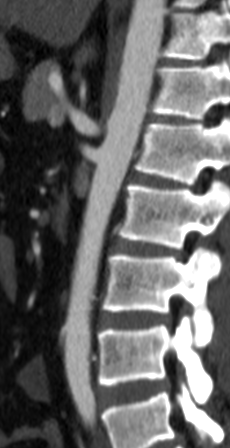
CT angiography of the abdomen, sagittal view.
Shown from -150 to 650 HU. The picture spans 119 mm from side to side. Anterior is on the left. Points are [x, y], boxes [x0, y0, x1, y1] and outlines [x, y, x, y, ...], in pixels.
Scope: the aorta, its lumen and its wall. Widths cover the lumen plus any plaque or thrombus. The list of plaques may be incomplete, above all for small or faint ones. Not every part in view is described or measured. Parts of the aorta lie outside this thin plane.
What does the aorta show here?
Aorta from the descending thoracic part to the abdominal part outline [136, 0, 164, 2, 159, 55, 95, 265, 86, 359, 93, 398, 74, 398, 65, 369, 70, 289, 96, 151, 116, 106, 114, 86, 120, 84]: no aneurysm, dissection or stenosis, greatest width here about 17 mm. Non-calcified plaque or thrombus: [91, 313]; [94, 291].